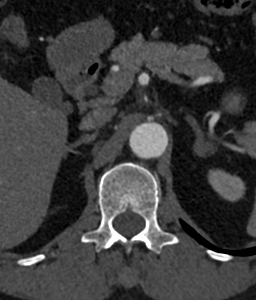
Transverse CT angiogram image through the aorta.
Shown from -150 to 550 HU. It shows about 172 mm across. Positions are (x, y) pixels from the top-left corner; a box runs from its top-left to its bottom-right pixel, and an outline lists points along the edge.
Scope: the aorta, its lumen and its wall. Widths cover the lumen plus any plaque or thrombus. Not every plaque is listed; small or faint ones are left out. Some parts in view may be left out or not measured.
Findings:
Aorta (130, 124)-(166, 156): normal, measuring 25 by 22 mm.
IMPRESSION
Normal aorta here.